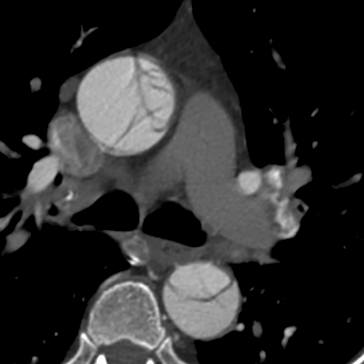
Transverse CT angiography image through the chest.
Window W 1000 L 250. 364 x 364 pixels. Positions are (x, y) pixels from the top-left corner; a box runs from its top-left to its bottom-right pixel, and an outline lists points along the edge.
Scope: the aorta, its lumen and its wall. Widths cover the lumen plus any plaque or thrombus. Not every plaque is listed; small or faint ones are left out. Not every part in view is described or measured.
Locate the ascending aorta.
Outline (119, 57) (141, 57) (157, 65) (172, 90) (172, 112) (165, 122) (165, 132) (147, 148) (130, 154) (101, 150) (78, 110) (78, 90) (87, 73) (97, 65).
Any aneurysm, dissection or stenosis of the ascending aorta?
Dissected, with a true and a false lumen.
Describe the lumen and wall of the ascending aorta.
True lumen: outline (148, 62) (157, 65) (171, 85) (172, 112) (168, 117) (164, 115) (150, 88) (145, 77) (147, 73) (142, 70), along the left anterior wall, near 410 HU. False lumen: (105, 106), about 440 HU.
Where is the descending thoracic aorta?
Outline (201, 262) (210, 262) (226, 272) (238, 288) (239, 301) (234, 318) (226, 328) (208, 338) (186, 334) (170, 318) (162, 299) (164, 285) (177, 264).
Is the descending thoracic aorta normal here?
Dissection.
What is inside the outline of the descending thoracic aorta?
True lumen: outline (208, 262) (224, 272) (224, 282) (214, 294) (192, 294) (181, 282) (180, 267), on the anterior side, about 430 HU. False lumen: (199, 317), on the posterior side, near 370 HU.
Stanford type A dissection, since it involves the ascending aorta.